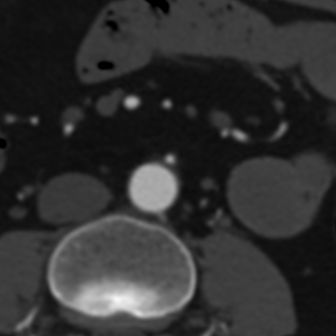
Axial CT angiography image of the abdomen.
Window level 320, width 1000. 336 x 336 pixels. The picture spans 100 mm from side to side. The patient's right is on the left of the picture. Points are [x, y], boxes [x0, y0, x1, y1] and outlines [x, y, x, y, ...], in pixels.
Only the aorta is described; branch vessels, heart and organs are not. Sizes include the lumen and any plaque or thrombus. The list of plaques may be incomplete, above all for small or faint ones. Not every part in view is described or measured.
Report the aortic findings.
Abdominal aorta: [129, 161, 181, 211]
- finding: not aneurysmal, dissected or narrowed
- size: about 16 mm across